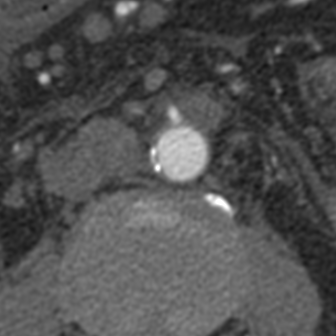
Axial CT angiography image of the abdomen.
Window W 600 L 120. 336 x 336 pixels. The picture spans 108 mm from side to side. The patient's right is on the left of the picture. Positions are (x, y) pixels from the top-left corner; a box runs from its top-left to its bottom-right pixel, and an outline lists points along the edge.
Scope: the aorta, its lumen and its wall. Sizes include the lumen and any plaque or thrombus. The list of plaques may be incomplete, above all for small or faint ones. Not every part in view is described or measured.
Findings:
Abdominal aorta (150, 121)-(208, 180): not aneurysmal, dissected or narrowed, about 19 mm across.
IMPRESSION
No aneurysm, dissection or stenosis here.